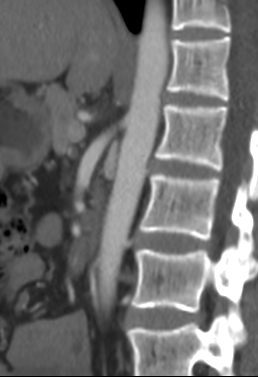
Sagittal CT angiogram reformat of the abdominal aorta.
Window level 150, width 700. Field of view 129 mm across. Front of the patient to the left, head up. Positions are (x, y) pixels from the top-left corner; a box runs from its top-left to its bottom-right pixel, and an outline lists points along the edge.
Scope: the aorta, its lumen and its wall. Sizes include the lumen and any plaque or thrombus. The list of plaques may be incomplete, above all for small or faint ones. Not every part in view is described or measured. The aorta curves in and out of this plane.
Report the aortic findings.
[{"segment": "aorta from the descending thoracic part to the abdominal part", "location": "outline (152, 5) (157, 5) (163, 18) (164, 79) (157, 96) (159, 103) (152, 146) (145, 160) (125, 244) (117, 262) (113, 286) (105, 289) (99, 261) (103, 233) (127, 131) (123, 123) (131, 109) (135, 89) (139, 43)", "finding": "normal", "size": "up to about 15 mm wide on this picture"}]